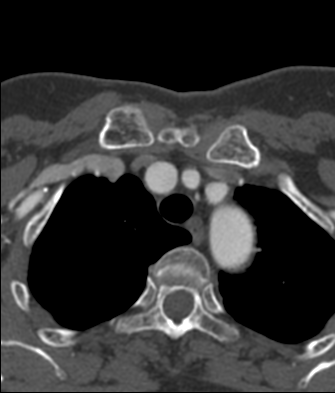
Transverse CT angiography image through the upper chest.
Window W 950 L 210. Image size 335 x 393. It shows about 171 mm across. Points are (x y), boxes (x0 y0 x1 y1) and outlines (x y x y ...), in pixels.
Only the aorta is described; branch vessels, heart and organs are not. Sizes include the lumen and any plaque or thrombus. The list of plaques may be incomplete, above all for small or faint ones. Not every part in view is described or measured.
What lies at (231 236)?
Patent lumen of the aortic arch.
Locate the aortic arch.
Outline (224 208 241 212 248 220 252 233 251 249 243 261 233 265 222 265 215 257 211 244 212 219 217 211).
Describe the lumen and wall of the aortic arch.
Patent lumen: about 400 HU.
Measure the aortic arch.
About 22 mm wide, cut at a slant.
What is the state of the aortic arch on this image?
Single lumen, without aneurysm or stenosis.